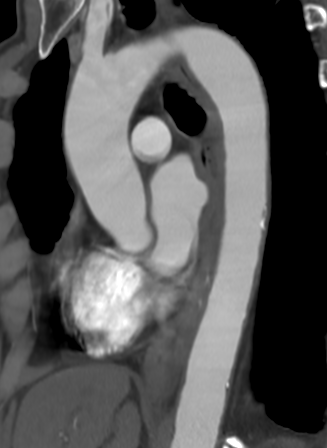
Oblique sagittal (candy-cane) CT angiogram reformat of the thoracic aorta.
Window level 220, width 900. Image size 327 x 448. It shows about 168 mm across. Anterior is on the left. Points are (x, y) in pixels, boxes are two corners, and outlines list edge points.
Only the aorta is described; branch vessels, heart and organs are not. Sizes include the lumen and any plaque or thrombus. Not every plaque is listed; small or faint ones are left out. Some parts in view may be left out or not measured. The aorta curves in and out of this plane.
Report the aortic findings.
Aorta from the ascending part to the diaphragm outline (194, 28) (231, 40) (254, 72) (264, 109) (269, 204) (221, 431) (213, 447) (173, 447) (181, 386) (223, 247) (227, 152) (220, 110) (187, 54) (173, 49) (145, 80) (128, 114) (125, 139) (136, 176) (78, 176) (66, 121) (76, 76) (93, 57) (159, 40) (170, 44) (175, 33): no aneurysm, dissection or stenosis, greatest width here about 32 mm. Non-calcified plaque or thrombus: (267, 184), near 100 HU. Wall calcification: (261, 224).